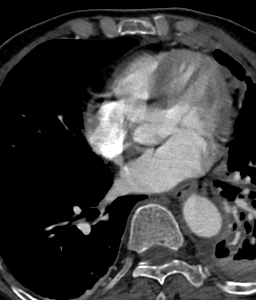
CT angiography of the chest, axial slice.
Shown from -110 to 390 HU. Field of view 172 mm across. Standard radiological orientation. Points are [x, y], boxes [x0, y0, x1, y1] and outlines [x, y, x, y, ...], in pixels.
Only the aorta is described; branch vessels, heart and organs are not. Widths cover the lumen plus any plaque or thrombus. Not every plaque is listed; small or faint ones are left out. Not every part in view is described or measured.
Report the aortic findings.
Descending thoracic aorta outline [191, 194, 206, 198, 217, 209, 221, 217, 221, 225, 216, 234, 211, 236, 198, 235, 183, 221, 181, 217, 181, 205]: single lumen, without aneurysm or stenosis, about 23 mm wide, cut at a slant. Lumen: about 230 HU.